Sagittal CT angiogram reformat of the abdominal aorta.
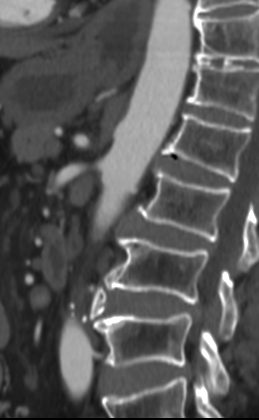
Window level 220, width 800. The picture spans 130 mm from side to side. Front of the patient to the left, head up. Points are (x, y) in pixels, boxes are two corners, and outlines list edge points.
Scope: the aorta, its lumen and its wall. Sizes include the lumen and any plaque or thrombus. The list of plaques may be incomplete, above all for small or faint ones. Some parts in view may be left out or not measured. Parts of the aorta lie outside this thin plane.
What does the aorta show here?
Aorta from the descending thoracic part to the abdominal part outline (158, 0) (187, 0) (189, 4) (188, 68) (168, 128) (137, 182) (135, 190) (125, 195) (117, 214) (106, 226) (98, 226) (98, 210) (105, 188) (102, 181) (102, 162) (114, 143) (115, 130) (127, 114) (130, 100) (145, 63): no aneurysm, dissection or stenosis, up to about 22 mm wide on this picture.
Abdominal aorta (60, 290)-(93, 393): no aneurysm, dissection or stenosis, greatest width here about 16 mm. Patent lumen: (76, 358). Non-calcified plaque or thrombus: (77, 320); outline (75, 290) (87, 291) (84, 297) (84, 314) (77, 314) (75, 311) (77, 307) (73, 303). Calcified plaque: (84, 319).